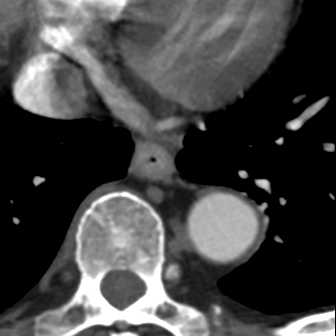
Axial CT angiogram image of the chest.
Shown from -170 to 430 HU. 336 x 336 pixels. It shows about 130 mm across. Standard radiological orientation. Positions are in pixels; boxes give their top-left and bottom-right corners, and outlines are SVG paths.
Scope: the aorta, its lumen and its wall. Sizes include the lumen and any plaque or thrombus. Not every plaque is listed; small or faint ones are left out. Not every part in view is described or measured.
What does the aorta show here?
Descending aorta: x1=189 y1=192 x2=259 y2=261
- finding: not aneurysmal, dissected or narrowed
- size: diameter about 27 mm
- lumen: near 250 HU